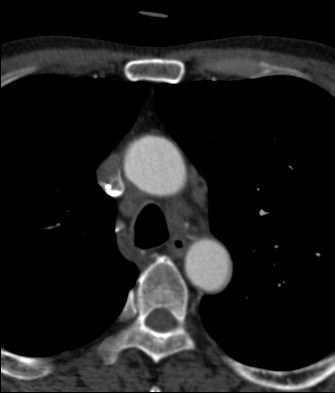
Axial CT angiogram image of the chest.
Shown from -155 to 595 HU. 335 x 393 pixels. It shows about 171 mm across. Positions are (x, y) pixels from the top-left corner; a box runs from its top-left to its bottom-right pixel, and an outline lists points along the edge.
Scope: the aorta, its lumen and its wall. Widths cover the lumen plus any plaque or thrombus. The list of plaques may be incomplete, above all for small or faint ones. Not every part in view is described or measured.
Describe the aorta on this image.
Ascending aorta (124, 136)-(185, 194): no aneurysm, dissection or stenosis, measuring 34 by 29 mm.
Descending thoracic aorta (185, 240)-(230, 290): not aneurysmal, dissected or narrowed, short axis about 23 mm (oblique cut). Patent lumen: about 350 HU.